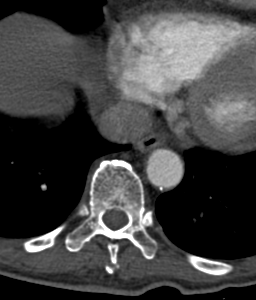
Axial CT angiogram image of the aorta.
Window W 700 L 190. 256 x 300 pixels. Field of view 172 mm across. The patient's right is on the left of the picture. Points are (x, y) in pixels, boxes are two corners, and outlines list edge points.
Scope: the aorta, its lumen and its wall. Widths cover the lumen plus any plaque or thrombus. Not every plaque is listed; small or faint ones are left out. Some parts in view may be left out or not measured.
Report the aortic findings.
[{"segment": "aorta", "location": "(147, 150)-(182, 189)", "finding": "no aneurysm, dissection or stenosis", "size": "27 x 24 mm", "wall calcification": "(161, 188), on the posterior side"}]